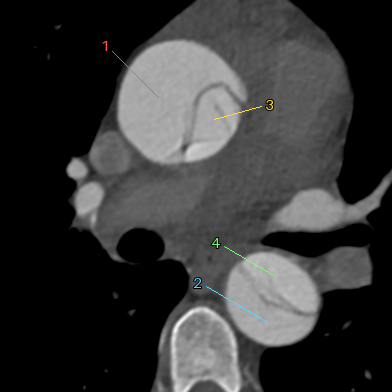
Transverse CT angiography image through the chest.
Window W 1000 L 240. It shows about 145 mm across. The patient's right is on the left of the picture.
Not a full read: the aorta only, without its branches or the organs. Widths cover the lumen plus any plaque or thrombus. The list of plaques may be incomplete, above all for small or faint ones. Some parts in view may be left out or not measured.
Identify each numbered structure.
1. False lumen of the ascending aorta.
2. False lumen of the descending aorta.
3. True lumen of the ascending aorta.
4. True lumen of the descending aorta.
Dissection of the ascending aorta and descending aorta. The ascending aorta is involved: Stanford type A.